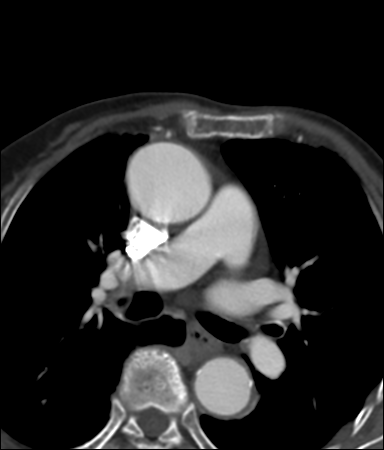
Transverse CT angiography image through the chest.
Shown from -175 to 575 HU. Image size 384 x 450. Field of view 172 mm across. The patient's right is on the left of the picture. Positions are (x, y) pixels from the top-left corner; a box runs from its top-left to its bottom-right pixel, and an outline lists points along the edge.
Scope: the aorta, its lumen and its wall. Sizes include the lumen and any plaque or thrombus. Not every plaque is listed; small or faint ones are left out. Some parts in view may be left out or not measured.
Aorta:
Ascending aorta (129, 143)-(209, 222): borderline in width, below aneurysm size; no dissection or stenosis, diameter about 36 mm. Contrast-filled lumen: near 370 HU.
Descending thoracic aorta (197, 359)-(257, 419): single lumen, without aneurysm or stenosis, measuring 29 by 26 mm. Contrast-filled lumen: outline (216, 359) (235, 362) (248, 378) (248, 398) (245, 404) (233, 413) (210, 410) (198, 398) (198, 374) (208, 362). Non-calcified plaque or thrombus: outline (254, 391) (257, 391) (254, 404) (245, 414) (234, 419) (220, 417) (220, 414) (233, 414) (239, 411) (246, 404) (249, 392), on the left posterior side.
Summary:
Borderline calibre of the ascending aorta. Atherosclerosis, with non-calcified plaque or thrombus.